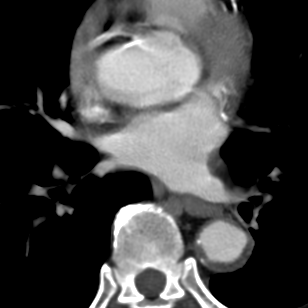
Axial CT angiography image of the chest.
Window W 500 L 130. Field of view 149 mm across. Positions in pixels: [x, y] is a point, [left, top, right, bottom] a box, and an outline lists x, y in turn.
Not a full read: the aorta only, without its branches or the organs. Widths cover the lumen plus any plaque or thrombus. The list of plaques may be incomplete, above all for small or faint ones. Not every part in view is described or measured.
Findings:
Proximal ascending aorta [97, 32, 200, 102]: not aneurysmal, dissected or narrowed, about 34 mm wide, cut at a slant. Patent lumen: about 280 HU.
Descending aorta [193, 217, 248, 273]: single lumen, without aneurysm or stenosis, diameter about 27 mm. Patent lumen: outline [218, 221, 235, 227, 246, 237, 246, 242, 239, 254, 228, 261, 211, 259, 199, 242, 204, 229], near 230 HU. Non-calcified wall material: outline [215, 217, 218, 218, 216, 222, 205, 227, 199, 236, 195, 235, 202, 224], on the right anterior side; outline [194, 243, 200, 245, 211, 260, 220, 262, 228, 262, 239, 256, 245, 245, 248, 246, 248, 251, 244, 261, 236, 269, 226, 273, 215, 273, 205, 269, 197, 261, 193, 251], along the posterior wall; [230, 221], on the left anterior side.
IMPRESSION
No aneurysm, dissection or stenosis here. Atherosclerosis, with non-calcified plaque or thrombus.